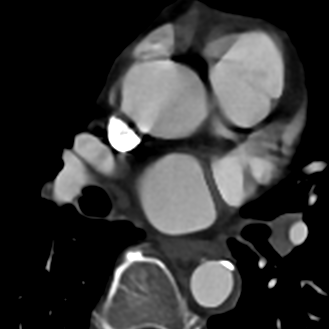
Axial CT angiography image of the chest.
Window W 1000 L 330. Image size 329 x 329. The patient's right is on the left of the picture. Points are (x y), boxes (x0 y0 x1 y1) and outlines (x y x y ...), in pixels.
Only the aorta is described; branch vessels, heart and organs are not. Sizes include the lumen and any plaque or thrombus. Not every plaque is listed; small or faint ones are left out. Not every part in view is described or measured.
FINDINGS
Proximal ascending aorta (123 61 207 138): not aneurysmal, dissected or narrowed.
Descending thoracic aorta (192 261 233 306): no aneurysm, dissection or stenosis. Calcified plaque: (228 264), along the left anterior wall.
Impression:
No aneurysm, dissection or stenosis here. Calcified plaque.